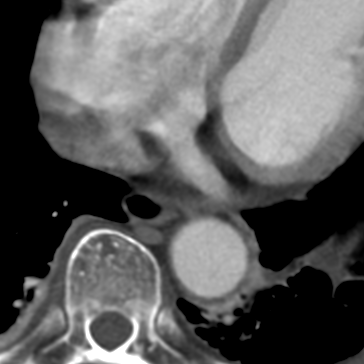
Axial CT angiography image of the aorta.
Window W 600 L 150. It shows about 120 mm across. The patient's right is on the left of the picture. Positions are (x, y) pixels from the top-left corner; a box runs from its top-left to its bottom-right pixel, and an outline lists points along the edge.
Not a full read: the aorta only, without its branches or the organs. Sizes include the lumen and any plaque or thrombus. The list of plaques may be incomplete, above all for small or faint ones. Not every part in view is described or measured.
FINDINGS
Aorta (172, 218)-(248, 296): no aneurysm, dissection or stenosis, diameter about 26 mm. Lumen: about 270 HU.
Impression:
No aneurysm, dissection or stenosis here.